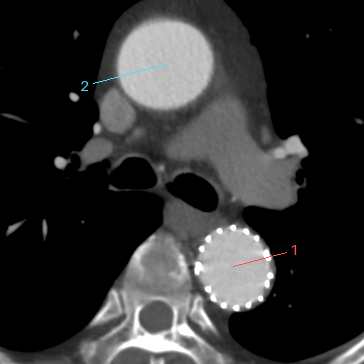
Axial CT angiogram image of the chest.
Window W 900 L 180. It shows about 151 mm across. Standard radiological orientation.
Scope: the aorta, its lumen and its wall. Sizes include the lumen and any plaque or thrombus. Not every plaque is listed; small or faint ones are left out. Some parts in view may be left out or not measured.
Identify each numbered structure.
1. Contrast-filled lumen of the descending thoracic aorta.
2. Contrast-filled lumen of the ascending aorta.
Borderline calibre of the ascending aorta.